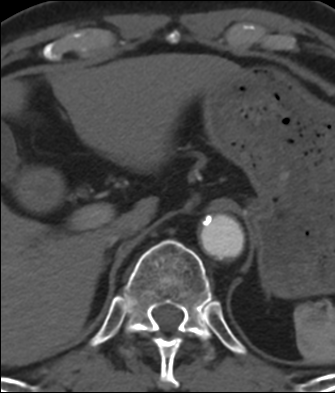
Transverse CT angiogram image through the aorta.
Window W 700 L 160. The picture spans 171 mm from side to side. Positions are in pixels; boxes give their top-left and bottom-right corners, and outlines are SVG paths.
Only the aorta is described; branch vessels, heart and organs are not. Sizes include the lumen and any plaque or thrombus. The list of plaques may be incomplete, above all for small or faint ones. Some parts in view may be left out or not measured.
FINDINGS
Aorta x1=197 y1=216 x2=241 y2=262: not aneurysmal, dissected or narrowed, measuring 26 by 23 mm. Contrast-filled lumen: (x=220, y=239). Non-calcified plaque or thrombus: outline M200 227L202 228L203 247L212 254L210 260L200 253L197 246V230Z, along the right wall; outline M236 254L239 257L235 261H221L224 256Z, on the left posterior side. Calcified plaque: (x=208, y=219), on the right anterior side.
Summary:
No aneurysm, dissection or stenosis here. Atherosclerosis, with calcified and non-calcified wall material.